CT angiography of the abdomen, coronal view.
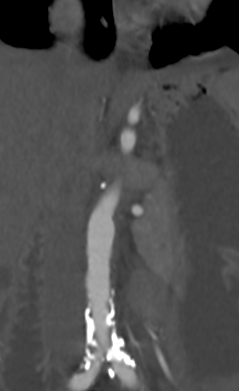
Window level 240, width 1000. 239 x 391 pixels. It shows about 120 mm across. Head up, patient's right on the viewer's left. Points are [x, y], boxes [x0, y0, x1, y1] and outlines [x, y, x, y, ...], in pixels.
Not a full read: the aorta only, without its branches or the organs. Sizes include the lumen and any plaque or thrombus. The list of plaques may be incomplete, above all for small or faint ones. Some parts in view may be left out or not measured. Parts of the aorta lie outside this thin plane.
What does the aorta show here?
Abdominal aorta: [84, 191, 123, 367]
- finding: not aneurysmal, dissected or narrowed
- size: up to about 14 mm wide on this picture
- patent lumen: [100, 240], about 380 HU
- wall calcification: [89, 363]; [90, 323]; [109, 356]; [116, 343]